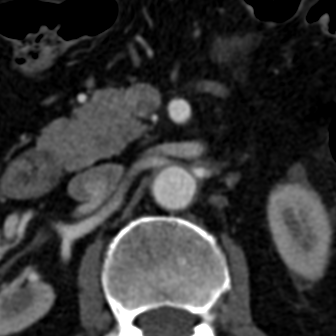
Axial CT angiogram image of the abdomen.
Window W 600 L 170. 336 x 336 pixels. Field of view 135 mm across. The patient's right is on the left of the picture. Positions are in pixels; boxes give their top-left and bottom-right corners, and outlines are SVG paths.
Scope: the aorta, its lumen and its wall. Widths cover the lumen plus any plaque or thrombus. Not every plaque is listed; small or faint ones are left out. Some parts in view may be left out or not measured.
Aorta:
Abdominal aorta outline M168 168L183 169L193 178L192 195L183 207H168L154 194V182Z: not aneurysmal, dissected or narrowed, 16 x 16 mm. Contrast-filled lumen: near 270 HU.
IMPRESSION
No aneurysm, dissection or stenosis here.